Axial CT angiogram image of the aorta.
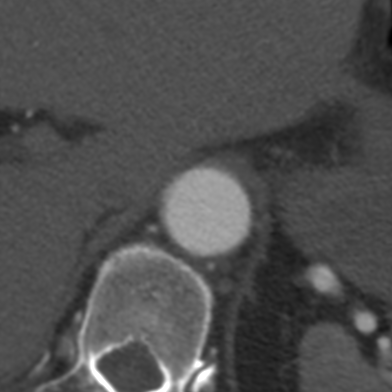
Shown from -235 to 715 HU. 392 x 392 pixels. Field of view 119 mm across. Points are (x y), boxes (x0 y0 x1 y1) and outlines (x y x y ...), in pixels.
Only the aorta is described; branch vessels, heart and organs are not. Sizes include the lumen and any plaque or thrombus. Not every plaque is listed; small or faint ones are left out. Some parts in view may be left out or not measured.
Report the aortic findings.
Aorta (167 168 248 253): no aneurysm, dissection or stenosis, diameter about 26 mm.